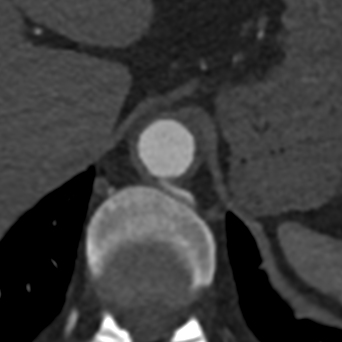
Transverse CT angiogram image through the aorta.
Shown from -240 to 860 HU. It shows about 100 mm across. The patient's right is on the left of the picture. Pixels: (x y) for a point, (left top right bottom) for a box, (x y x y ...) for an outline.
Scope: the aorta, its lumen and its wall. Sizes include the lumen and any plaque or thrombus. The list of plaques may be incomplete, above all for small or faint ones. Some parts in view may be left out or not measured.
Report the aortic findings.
Aorta outline (159 120 174 120 192 136 192 160 174 178 153 174 138 155 141 133): unremarkable, measuring 17 by 16 mm. Lumen: about 440 HU.